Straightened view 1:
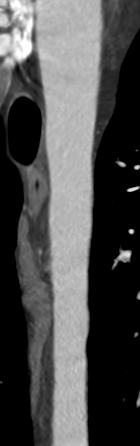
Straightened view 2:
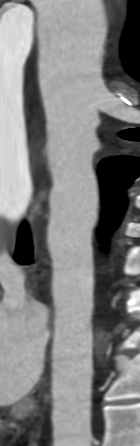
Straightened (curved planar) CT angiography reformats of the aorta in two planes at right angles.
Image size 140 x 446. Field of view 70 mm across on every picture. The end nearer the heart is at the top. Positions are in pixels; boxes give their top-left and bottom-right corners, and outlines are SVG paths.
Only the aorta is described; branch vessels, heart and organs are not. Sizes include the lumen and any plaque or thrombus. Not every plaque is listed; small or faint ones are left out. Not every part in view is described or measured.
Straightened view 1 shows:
Aorta from the ascending part to the descending thoracic part: outline M42 0H100L98 83L89 165L87 324L83 352L87 445H53L56 381L55 295L49 221L52 186L46 144L47 107L36 29V13L43 5L38 4Z
- finding: single lumen, without aneurysm or stenosis
- size: up to about 32 mm wide on this picture
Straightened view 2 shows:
Aorta from the ascending part to the descending thoracic part: outline M33 0H101L106 29L100 77L106 89L120 99L110 114L97 112L94 133L99 145L90 166L97 207L90 231L92 290L83 317L84 445H53L56 306L47 231L54 182L47 156L48 122L40 87L38 12Z
- finding: not aneurysmal, dissected or narrowed
- size: up to about 33 mm wide on this picture
Summary:
No aneurysm, dissection or stenosis here.